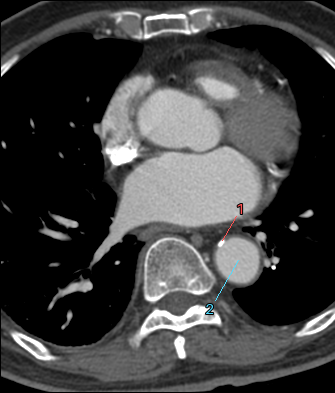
CT angiography of the chest, axial slice.
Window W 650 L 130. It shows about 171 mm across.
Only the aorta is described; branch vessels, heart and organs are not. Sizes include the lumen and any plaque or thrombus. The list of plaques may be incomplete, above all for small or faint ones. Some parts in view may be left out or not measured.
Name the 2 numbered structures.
1. Wall calcification in the descending thoracic aorta.
2. Patent lumen of the descending thoracic aorta.
No aneurysm, dissection or stenosis here. Aortic wall calcification.